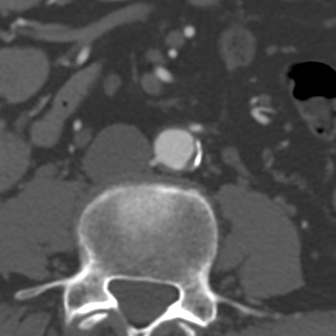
Axial CT angiography image of the abdomen.
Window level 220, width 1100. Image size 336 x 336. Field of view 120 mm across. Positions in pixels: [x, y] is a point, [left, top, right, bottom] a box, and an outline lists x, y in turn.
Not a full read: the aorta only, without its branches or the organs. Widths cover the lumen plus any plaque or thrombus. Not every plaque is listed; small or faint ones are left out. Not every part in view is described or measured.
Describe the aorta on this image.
Abdominal aorta [154, 130, 202, 172]: single lumen, without aneurysm or stenosis, measuring 18 by 15 mm. Lumen: outline [165, 130, 184, 130, 193, 139, 193, 150, 181, 169, 174, 169, 156, 159, 154, 144]. Calcified plaque: [197, 160], on the left side.